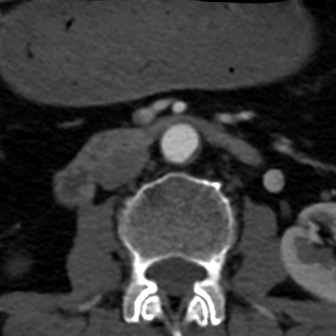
CT angiogram of the abdomen, axial slice.
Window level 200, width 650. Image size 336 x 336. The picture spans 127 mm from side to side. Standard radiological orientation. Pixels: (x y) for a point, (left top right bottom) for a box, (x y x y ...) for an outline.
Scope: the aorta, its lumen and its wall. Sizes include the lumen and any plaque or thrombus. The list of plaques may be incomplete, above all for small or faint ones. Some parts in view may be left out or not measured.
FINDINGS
Abdominal aorta (162 124 201 162): single lumen, without aneurysm or stenosis, about 15 mm across. Non-calcified wall material: (197 152), on the left posterior side, near 40 HU.
Conclusion:
No aneurysm, dissection or stenosis here. Atherosclerosis, with non-calcified plaque or thrombus.